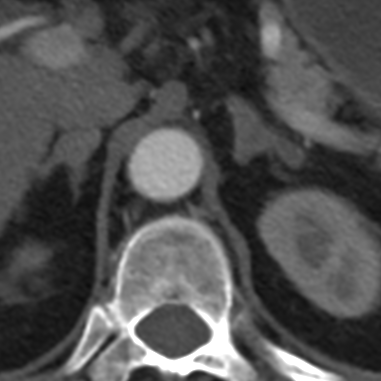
Axial CT angiography image of the aorta.
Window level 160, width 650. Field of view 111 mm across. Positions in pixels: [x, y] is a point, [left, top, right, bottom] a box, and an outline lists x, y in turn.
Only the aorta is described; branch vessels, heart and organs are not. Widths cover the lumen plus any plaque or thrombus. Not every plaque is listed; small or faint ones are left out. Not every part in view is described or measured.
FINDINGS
Aorta outline [161, 129, 176, 129, 190, 136, 201, 157, 197, 180, 176, 197, 150, 197, 131, 178, 131, 157, 136, 145]: single lumen, without aneurysm or stenosis, about 21 mm across.
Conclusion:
No aneurysm, dissection or stenosis here.